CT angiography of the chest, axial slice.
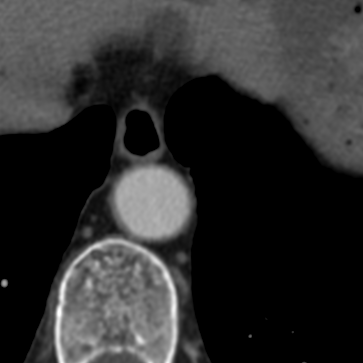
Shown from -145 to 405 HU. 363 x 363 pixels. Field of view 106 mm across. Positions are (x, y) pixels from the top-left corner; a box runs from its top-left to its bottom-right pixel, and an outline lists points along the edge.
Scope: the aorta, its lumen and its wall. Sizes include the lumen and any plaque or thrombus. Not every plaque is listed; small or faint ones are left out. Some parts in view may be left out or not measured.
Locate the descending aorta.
(116, 169)-(184, 235).
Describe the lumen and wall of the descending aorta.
Lumen: near 220 HU.
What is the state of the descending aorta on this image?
Single lumen, without aneurysm or stenosis.
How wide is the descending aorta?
21 x 20 mm.